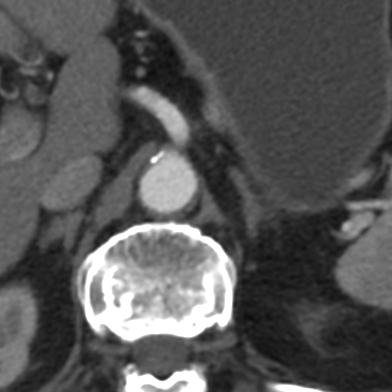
CT angiogram of the abdomen, axial slice.
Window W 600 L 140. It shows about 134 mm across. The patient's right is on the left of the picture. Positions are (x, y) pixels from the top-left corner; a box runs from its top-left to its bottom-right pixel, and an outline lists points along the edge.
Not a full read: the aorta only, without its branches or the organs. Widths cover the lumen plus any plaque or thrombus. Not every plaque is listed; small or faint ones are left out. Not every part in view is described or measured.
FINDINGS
Abdominal aorta (141, 153)-(195, 211): single lumen, without aneurysm or stenosis, measuring 20 by 18 mm. Calcified plaque: (154, 159), on the right anterior side.
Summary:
No aneurysm, dissection or stenosis here. Atherosclerosis, with calcified plaque.